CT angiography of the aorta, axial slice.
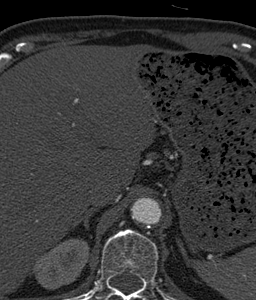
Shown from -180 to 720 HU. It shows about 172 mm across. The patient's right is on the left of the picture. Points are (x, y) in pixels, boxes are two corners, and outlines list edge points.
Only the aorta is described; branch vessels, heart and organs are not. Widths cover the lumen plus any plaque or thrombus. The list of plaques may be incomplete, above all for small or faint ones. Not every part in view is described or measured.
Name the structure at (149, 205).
Lumen of the aorta.
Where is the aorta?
(133, 199)-(162, 223).
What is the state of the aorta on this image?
Single lumen, without aneurysm or stenosis.
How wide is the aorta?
20 x 17 mm.
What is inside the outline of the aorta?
Lumen: about 350 HU.